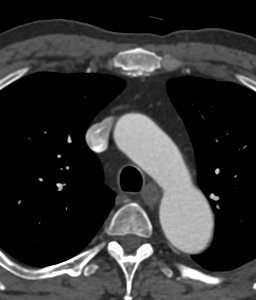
Axial CT angiogram image of the upper chest.
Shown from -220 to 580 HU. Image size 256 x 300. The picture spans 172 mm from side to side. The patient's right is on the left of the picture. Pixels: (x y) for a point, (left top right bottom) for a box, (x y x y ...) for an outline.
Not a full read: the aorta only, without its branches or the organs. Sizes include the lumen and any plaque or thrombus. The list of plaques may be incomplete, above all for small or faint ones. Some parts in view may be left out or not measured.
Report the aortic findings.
[{"segment": "aortic arch", "location": "outline (130 113 146 116 172 141 180 153 192 185 201 193 208 205 212 218 211 233 205 246 196 252 183 251 173 245 167 238 160 222 160 205 164 193 163 188 133 161 115 141 114 130 116 123 122 116)", "finding": "unremarkable", "size": "seen along its length, about 34 mm in width", "contrast-filled lumen": "near 360 HU"}]